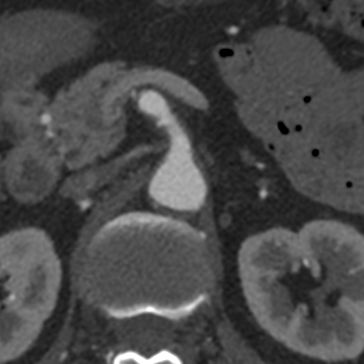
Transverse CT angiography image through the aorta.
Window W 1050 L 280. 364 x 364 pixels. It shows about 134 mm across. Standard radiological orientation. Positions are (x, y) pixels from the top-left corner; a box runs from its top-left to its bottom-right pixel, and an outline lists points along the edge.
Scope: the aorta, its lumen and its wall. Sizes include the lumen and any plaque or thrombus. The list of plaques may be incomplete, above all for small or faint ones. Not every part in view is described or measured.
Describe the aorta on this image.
Aorta outline (169, 155) (189, 157) (199, 170) (204, 181) (204, 199) (196, 209) (173, 209) (151, 196) (152, 178): no aneurysm, dissection or stenosis, about 20 mm across.